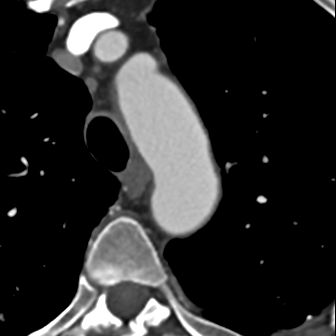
CT angiogram of the upper chest, axial slice.
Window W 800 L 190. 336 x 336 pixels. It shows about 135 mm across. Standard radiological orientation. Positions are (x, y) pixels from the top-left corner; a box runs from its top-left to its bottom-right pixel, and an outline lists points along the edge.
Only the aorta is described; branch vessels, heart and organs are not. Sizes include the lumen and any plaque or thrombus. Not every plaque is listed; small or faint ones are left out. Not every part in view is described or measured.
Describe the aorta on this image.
[{"segment": "aortic arch", "location": "outline (135, 55) (147, 55) (154, 60) (154, 70) (183, 95) (206, 137) (209, 162) (216, 177) (216, 196) (209, 213) (196, 226) (181, 233) (165, 229) (155, 217) (152, 208) (154, 171) (133, 140) (120, 107) (117, 77) (125, 63)", "finding": "no aneurysm, dissection or stenosis", "size": "seen along its length, about 26 mm in width"}]